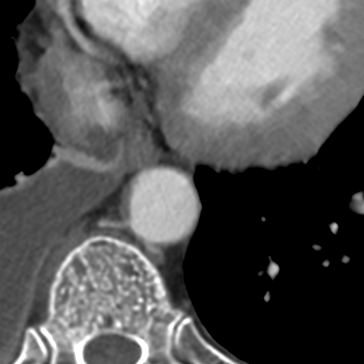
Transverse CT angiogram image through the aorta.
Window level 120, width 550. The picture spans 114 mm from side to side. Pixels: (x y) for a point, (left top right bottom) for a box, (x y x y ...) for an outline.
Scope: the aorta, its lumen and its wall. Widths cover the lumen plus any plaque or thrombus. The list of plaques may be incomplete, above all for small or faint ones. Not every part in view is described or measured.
FINDINGS
Aorta (118 165 201 248): not aneurysmal, dissected or narrowed, 26 x 25 mm. Patent lumen: outline (153 169 170 169 183 176 192 191 194 215 179 237 148 241 131 226 133 187 144 172). Non-calcified plaque or thrombus: outline (134 176 138 181 130 198 132 218 125 224 120 219 118 202 125 185), on the right side.
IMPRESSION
No aneurysm, dissection or stenosis here. Atherosclerosis, with non-calcified plaque or thrombus.